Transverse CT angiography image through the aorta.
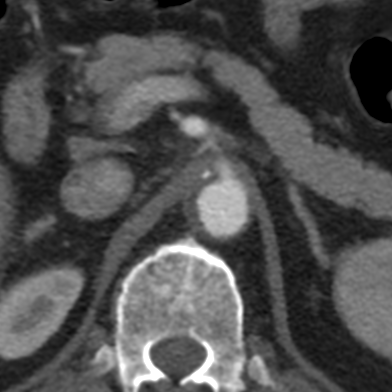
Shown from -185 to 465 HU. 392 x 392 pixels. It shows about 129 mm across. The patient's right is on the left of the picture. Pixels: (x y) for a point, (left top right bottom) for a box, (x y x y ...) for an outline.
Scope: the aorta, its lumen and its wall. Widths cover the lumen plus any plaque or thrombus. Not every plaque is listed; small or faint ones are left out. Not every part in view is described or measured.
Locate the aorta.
(189 175 247 235).
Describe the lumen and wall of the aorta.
Contrast-filled lumen: outline (222 175 232 175 243 184 247 219 237 231 213 235 199 217 197 198 205 186), about 290 HU. Non-calcified plaque or thrombus: outline (196 189 200 190 196 205 203 232 189 219 189 198), on the right side.
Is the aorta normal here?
Single lumen, without aneurysm or stenosis.
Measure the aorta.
Diameter about 20 mm.